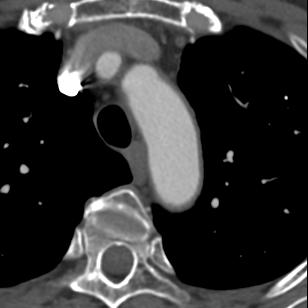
Transverse CT angiography image through the upper chest.
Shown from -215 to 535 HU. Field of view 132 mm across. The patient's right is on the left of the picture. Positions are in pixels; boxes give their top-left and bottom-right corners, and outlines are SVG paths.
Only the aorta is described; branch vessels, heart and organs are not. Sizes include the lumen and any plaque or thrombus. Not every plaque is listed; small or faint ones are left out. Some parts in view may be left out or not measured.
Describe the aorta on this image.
Aortic arch: outline M138 66H147L155 77L176 95L190 118L196 145L198 177L193 193L186 200H166L156 187L149 144L131 105L130 93L125 87V77Z
- finding: not aneurysmal, dissected or narrowed
- size: seen along its length, about 20 mm in width